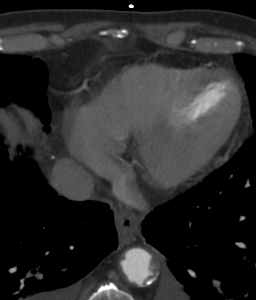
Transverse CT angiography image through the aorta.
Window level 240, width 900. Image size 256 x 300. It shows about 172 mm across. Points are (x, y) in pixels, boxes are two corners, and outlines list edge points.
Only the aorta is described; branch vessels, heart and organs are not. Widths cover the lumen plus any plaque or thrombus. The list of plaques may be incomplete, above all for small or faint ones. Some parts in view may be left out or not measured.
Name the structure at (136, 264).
Lumen of the aorta.
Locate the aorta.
(120, 247)-(158, 285).
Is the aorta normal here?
Wall thickening from plaque or thrombus, without a tight stenosis.
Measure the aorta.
Measuring 27 by 26 mm.
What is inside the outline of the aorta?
Lumen: outline (134, 248) (144, 250) (150, 255) (148, 269) (152, 273) (145, 278) (139, 279) (137, 282) (131, 281) (128, 278) (121, 264) (121, 261) (125, 259) (125, 254), 65% of the cross-section, near 420 HU. Non-calcified wall material: outline (147, 250) (152, 252) (156, 257) (158, 269) (154, 266) (149, 266) (151, 255) (146, 251), on the left anterior side.